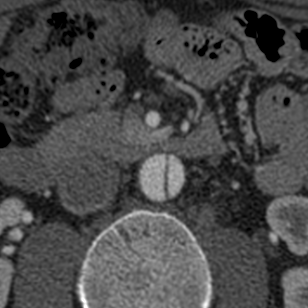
Transverse CT angiogram image through the abdomen.
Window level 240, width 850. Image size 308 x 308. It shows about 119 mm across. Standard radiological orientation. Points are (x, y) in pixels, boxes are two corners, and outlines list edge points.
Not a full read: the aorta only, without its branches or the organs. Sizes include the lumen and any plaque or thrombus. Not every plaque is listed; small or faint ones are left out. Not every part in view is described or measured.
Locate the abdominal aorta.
(141, 157)-(183, 199).
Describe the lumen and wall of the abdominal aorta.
True lumen: (176, 173), on the left side. False lumen: (151, 184), along the right posterior wall, near 340 HU.
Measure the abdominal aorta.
18 x 16 mm.
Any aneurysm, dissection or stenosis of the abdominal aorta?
Dissected, with a true and a false lumen.